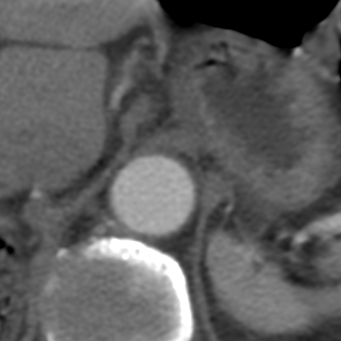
CT angiogram of the aorta, axial slice.
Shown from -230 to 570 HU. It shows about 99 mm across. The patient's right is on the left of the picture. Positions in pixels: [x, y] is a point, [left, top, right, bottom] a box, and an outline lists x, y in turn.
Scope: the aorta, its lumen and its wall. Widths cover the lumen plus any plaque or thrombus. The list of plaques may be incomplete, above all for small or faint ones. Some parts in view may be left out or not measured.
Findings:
Aorta [112, 156, 194, 233]: no aneurysm, dissection or stenosis, 24 x 23 mm. Contrast-filled lumen: near 280 HU.
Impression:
No aneurysm, dissection or stenosis here.